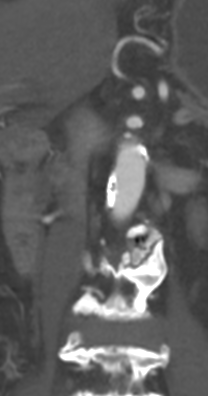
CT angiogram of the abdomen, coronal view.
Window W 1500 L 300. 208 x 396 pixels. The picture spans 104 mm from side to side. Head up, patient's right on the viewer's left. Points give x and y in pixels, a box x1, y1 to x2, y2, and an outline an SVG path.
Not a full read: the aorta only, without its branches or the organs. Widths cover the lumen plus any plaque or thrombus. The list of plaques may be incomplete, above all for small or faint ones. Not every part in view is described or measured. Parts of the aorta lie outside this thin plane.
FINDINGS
Abdominal aorta outline M122 143L143 145L149 161L144 167V181L136 204L125 217H117L112 208L108 206L107 185L121 148L118 145Z: not aneurysmal, dissected or narrowed, up to about 17 mm wide on this picture. Patent lumen: (x=131, y=172). Calcified plaque: (x=111, y=197); (x=143, y=151).
Impression:
No aneurysm, dissection or stenosis here. Atherosclerosis, with calcified plaque.